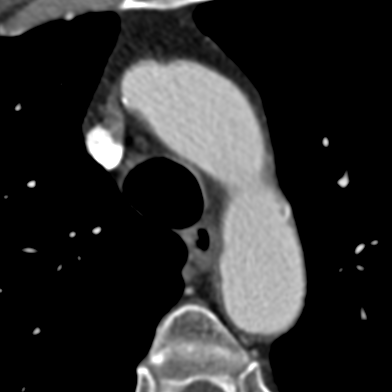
CT angiography of the upper chest, axial slice.
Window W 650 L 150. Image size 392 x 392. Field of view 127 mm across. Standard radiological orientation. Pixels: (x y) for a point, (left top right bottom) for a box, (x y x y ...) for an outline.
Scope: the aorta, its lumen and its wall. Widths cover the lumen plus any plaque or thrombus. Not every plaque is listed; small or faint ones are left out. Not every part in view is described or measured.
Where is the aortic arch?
Outline (140 60 198 63 228 79 252 107 262 133 268 179 289 204 301 251 301 308 284 331 274 335 247 333 228 316 222 293 215 286 220 274 222 218 228 204 228 191 206 171 191 171 135 111 122 104 122 76).
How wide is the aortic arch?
Cut lengthwise, about 29 mm wide.
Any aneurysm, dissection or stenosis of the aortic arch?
No aneurysm, dissection or stenosis.
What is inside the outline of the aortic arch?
Patent lumen: near 290 HU. Wall calcification: (125 100).